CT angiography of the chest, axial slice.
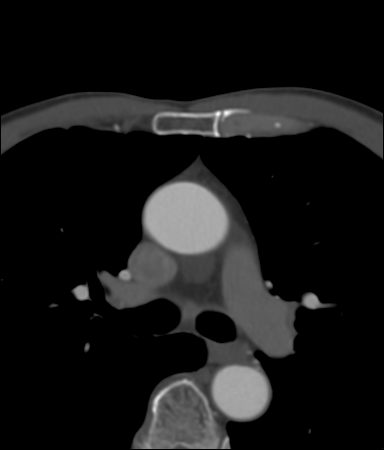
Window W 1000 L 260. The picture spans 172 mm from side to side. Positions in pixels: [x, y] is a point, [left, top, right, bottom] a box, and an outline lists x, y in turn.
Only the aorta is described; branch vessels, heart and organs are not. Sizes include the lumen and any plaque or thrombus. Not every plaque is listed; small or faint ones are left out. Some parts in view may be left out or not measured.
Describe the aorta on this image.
Ascending aorta: [146, 183, 227, 252]
- finding: not aneurysmal, dissected or narrowed
- size: about 34 mm across
- lumen: about 420 HU
Descending aorta: [213, 366, 266, 417]
- finding: not aneurysmal, dissected or narrowed
- size: diameter about 24 mm